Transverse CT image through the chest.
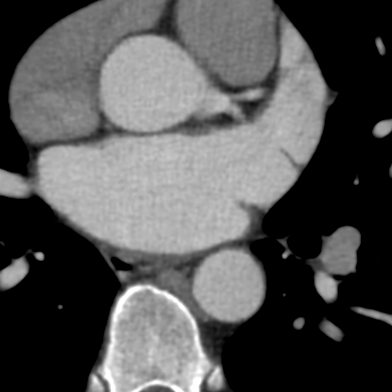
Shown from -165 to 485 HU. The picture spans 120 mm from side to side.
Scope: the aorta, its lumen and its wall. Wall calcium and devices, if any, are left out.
The image passes through the ascending aorta and descending aorta.
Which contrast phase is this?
This is an arterial-phase CT angiogram. Attenuation in the aorta is near 280 HU.
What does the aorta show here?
Normal aorta.